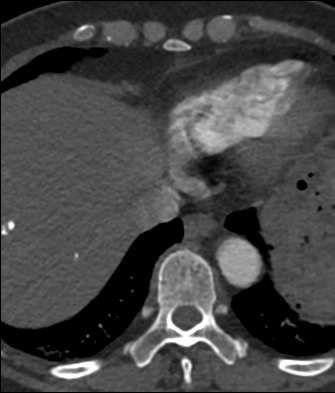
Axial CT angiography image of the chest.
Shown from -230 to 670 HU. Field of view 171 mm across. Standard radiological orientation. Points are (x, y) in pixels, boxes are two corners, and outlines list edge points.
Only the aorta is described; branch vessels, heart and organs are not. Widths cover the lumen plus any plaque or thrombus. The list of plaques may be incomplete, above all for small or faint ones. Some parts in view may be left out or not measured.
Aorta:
Descending thoracic aorta (219, 240)-(258, 285): unremarkable, 24 x 20 mm.
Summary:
Normal aorta here.